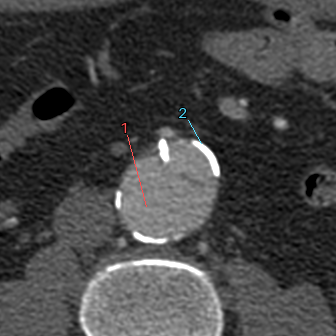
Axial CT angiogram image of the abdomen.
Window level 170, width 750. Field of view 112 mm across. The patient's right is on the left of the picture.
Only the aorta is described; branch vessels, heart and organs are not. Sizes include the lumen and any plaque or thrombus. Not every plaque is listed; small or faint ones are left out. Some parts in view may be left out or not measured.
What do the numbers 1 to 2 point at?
1. False lumen of the abdominal aorta.
2. Wall calcification in the abdominal aorta.
Dissection of the abdominal aorta. Calcified plaque.